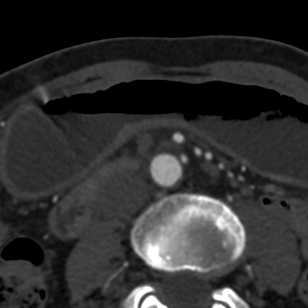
Axial CT angiogram image of the abdomen.
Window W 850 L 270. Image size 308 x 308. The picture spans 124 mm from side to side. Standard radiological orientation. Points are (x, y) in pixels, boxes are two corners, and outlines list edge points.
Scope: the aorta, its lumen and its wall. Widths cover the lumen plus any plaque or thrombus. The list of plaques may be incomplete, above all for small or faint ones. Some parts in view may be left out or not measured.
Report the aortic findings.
Abdominal aorta (151, 155)-(180, 184): single lumen, without aneurysm or stenosis, measuring 13 by 12 mm. Lumen: about 380 HU.